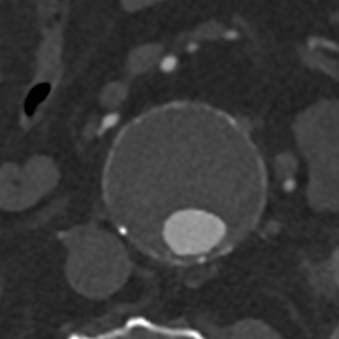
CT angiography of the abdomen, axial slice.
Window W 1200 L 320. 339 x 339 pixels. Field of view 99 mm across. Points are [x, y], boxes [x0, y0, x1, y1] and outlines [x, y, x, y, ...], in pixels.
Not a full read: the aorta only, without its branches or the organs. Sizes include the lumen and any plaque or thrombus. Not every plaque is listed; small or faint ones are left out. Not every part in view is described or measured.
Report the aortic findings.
Abdominal aorta [111, 105, 262, 263]: aneurysmal dilatation, 46 x 44 mm. Contrast-filled lumen: [191, 232], on the posterior side, near 400 HU. Non-calcified wall material: outline [186, 107, 220, 116, 246, 138, 257, 163, 260, 188, 251, 216, 234, 237, 224, 237, 226, 225, 209, 212, 178, 210, 163, 223, 163, 237, 169, 247, 160, 251, 142, 242, 125, 225, 114, 200, 111, 175, 125, 138, 142, 121, 160, 112], near 50 HU.